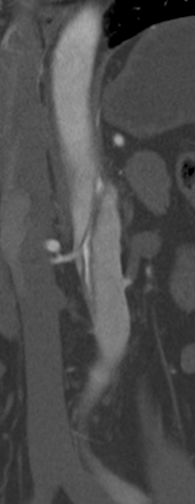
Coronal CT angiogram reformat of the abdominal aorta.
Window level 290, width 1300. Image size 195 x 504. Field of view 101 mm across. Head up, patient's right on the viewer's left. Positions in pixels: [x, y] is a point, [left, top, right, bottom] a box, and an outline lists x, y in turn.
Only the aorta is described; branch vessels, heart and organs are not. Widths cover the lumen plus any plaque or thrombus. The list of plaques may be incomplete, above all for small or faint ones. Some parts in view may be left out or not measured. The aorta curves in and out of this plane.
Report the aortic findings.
Aorta from the descending thoracic part to the abdominal part outline [85, 6, 96, 6, 100, 16, 88, 89, 89, 121, 94, 159, 101, 176, 116, 189, 123, 295, 129, 312, 123, 351, 107, 383, 96, 393, 89, 393, 90, 372, 102, 358, 101, 349, 84, 276, 70, 258, 74, 248, 72, 192, 57, 136, 50, 74, 61, 32]: dissection, with two lumens, up to about 24 mm wide on this picture. True lumen: outline [90, 215, 92, 217, 90, 233, 95, 236, 89, 240, 92, 253, 89, 263, 96, 275, 95, 277, 90, 276, 91, 286, 87, 291, 84, 282, 84, 263, 79, 270, 74, 257, 79, 254, 83, 257, 79, 248, 87, 232, 85, 229]; outline [99, 173, 104, 178, 105, 186, 99, 194, 101, 197, 97, 199, 92, 197, 91, 192, 95, 185, 95, 175]. False lumen: outline [85, 6, 96, 6, 100, 16, 100, 33, 88, 89, 94, 159, 99, 166, 93, 170, 94, 185, 90, 192, 86, 231, 75, 249, 70, 213, 72, 192, 57, 136, 51, 66, 61, 32]; outline [108, 182, 116, 189, 129, 331, 107, 383, 90, 393, 90, 372, 102, 358, 92, 315, 97, 272, 91, 244, 97, 239].